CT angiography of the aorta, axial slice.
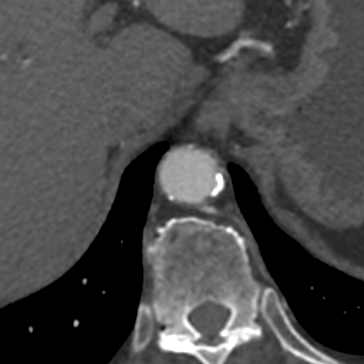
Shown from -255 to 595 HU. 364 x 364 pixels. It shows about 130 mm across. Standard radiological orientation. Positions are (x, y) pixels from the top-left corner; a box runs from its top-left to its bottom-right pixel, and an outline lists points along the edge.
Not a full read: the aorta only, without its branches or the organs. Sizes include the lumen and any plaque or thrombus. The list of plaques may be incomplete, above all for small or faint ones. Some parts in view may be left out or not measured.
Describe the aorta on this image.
Aorta: (162, 147)-(223, 201)
- finding: not aneurysmal, dissected or narrowed
- size: diameter about 21 mm
- lumen: near 290 HU
- wall calcification: (171, 197), on the right posterior side; (219, 178), along the left wall